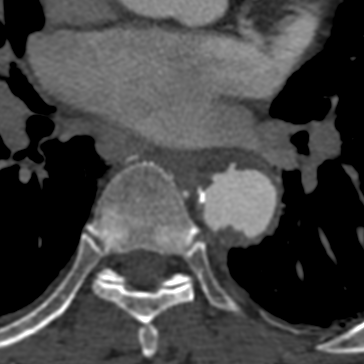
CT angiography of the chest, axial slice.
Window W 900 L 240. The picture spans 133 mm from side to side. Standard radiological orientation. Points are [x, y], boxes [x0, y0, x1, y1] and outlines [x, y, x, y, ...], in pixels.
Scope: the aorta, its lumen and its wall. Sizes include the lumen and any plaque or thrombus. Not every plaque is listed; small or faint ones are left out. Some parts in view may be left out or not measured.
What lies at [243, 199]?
Lumen of the descending thoracic aorta.
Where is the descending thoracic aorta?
Outline [235, 161, 261, 162, 278, 181, 278, 218, 265, 235, 254, 240, 225, 237, 208, 222, 204, 210, 198, 205, 198, 193].
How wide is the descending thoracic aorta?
Measuring 30 by 28 mm.
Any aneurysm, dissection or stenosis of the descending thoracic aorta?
Single lumen, without aneurysm or stenosis.
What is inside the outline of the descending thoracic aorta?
Lumen: [243, 199]. Non-calcified wall material: outline [228, 223, 242, 229, 247, 238, 232, 240, 225, 237, 218, 228], on the posterior side; outline [235, 161, 265, 164, 275, 174, 278, 185, 274, 187, 258, 171, 237, 172, 230, 169, 225, 174, 224, 168], on the anterior side; [273, 220], on the left posterior side. Wall calcification: [202, 198], along the right wall.